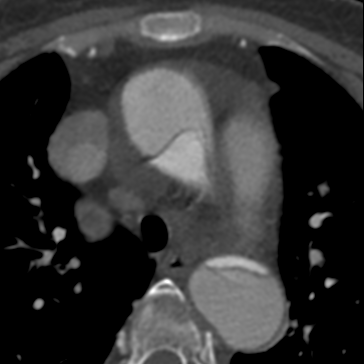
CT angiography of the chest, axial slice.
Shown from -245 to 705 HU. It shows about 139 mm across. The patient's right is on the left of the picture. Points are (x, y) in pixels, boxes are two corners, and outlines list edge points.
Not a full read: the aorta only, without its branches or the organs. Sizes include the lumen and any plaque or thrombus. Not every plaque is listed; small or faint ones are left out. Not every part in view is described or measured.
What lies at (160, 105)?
False lumen of the ascending aorta.
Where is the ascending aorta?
(120, 68)-(212, 193).
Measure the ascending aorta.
Short axis about 32 mm (oblique cut).
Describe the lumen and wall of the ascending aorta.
True lumen: (186, 158), on the left posterior side, about 400 HU. False lumen: outline (154, 68) (186, 72) (204, 91) (211, 119) (211, 143) (198, 133) (181, 133) (163, 142) (153, 154) (143, 154) (131, 142) (120, 97) (124, 86) (135, 75), along the right anterior wall, near 290 HU.
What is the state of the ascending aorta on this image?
Dissected, with a true and a false lumen.
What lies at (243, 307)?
False lumen of the descending aorta.
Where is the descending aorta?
(189, 254)-(282, 347).
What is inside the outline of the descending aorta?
True lumen: (223, 261), on the anterior side. False lumen: (243, 307), about 230 HU.
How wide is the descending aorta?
Measuring 40 by 31 mm.
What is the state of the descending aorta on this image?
Dissected, with a true and a false lumen.
The ascending aorta is involved: Stanford type A.